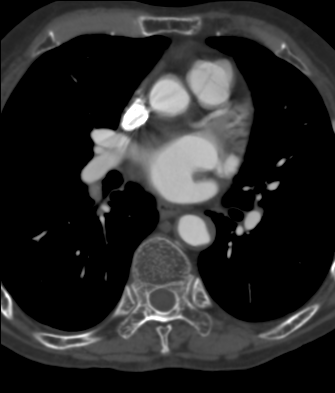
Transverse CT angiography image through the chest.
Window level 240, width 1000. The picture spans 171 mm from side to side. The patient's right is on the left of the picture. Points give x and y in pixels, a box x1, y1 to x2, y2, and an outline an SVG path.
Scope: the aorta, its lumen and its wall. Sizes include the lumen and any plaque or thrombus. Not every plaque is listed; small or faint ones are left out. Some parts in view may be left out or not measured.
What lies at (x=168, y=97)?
Contrast-filled lumen of the proximal ascending aorta.
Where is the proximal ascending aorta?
x1=149 y1=77 x2=189 y2=116.
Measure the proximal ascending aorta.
Diameter about 20 mm.
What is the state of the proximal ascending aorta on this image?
Not aneurysmal, dissected or narrowed.
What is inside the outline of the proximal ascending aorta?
Contrast-filled lumen: near 510 HU.
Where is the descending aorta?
x1=174 y1=212 x2=214 y2=249.
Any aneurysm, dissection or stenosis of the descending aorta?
Single lumen, without aneurysm or stenosis.
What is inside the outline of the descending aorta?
Contrast-filled lumen: (x=193, y=230), about 480 HU. Non-calcified plaque or thrombus: (x=211, y=228), along the left wall.
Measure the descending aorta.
22 x 18 mm.